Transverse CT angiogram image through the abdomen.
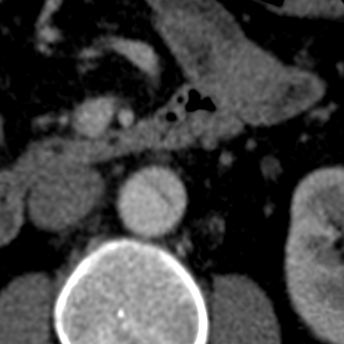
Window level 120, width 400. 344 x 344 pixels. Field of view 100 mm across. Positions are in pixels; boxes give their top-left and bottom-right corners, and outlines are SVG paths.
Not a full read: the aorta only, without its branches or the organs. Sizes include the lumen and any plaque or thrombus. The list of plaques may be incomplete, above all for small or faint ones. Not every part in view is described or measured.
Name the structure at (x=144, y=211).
False lumen of the abdominal aorta.
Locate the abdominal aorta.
Outline M150 168L168 171L180 183L182 211L163 232L140 234L123 220L121 192L138 173Z.
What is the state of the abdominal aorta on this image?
Dissected, with a true and a false lumen.
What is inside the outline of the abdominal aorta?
True lumen: outline M152 168L168 171L180 183L182 202H174L158 188V180L164 177L149 179Z, along the left anterior wall. False lumen: outline M132 179L159 194L168 208L176 204L181 207L180 215L163 232H135L123 220L121 192Z, on the right posterior side, near 170 HU.
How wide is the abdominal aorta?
20 x 18 mm.